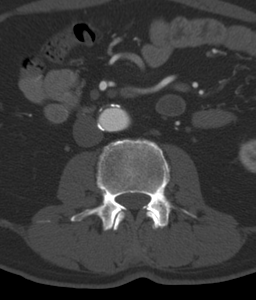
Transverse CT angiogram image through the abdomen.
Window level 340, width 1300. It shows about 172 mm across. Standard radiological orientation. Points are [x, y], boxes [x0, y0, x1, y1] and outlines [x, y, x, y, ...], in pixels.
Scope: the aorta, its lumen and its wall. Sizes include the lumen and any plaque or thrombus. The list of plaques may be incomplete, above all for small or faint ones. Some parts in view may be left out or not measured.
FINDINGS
Abdominal aorta [97, 105, 128, 130]: single lumen, without aneurysm or stenosis, short axis about 17 mm (oblique cut). Calcified plaque: [100, 127], on the right posterior side; [112, 105], along the anterior wall.
Impression:
No aneurysm, dissection or stenosis here. Atherosclerosis, with aortic wall calcification.